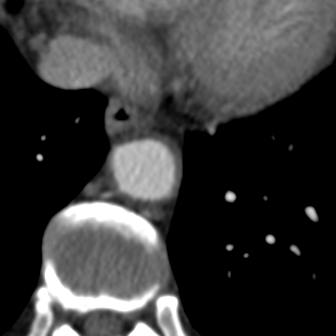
Transverse CT angiography image through the chest.
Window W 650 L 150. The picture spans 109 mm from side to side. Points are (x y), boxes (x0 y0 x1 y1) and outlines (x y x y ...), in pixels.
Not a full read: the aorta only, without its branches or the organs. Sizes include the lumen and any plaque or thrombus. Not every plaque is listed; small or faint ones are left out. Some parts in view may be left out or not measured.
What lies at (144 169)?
Contrast-filled lumen of the descending thoracic aorta.
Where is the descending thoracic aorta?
(109 133 176 200).
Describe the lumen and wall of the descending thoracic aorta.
Contrast-filled lumen: about 280 HU.
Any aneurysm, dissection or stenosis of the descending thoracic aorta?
Single lumen, without aneurysm or stenosis.
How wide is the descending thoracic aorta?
23 x 22 mm.